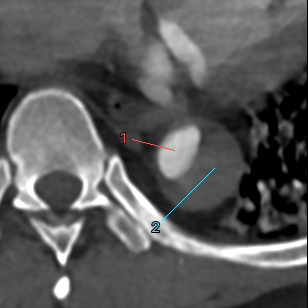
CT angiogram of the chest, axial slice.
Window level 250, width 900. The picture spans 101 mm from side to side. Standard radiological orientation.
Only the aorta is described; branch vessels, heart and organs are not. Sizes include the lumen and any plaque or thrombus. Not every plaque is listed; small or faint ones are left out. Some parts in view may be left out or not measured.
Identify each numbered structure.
1. True lumen of the descending thoracic aorta.
2. False lumen of the descending thoracic aorta.
Dissection of the descending thoracic aorta.